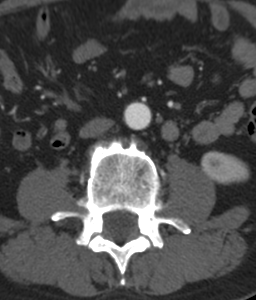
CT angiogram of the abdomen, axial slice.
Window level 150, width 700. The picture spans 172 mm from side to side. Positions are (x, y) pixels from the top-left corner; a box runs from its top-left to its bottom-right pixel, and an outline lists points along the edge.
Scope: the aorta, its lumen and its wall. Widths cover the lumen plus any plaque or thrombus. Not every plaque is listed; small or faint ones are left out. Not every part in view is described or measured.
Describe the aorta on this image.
Abdominal aorta (126, 104)-(149, 127): not aneurysmal, dissected or narrowed, about 16 mm across.